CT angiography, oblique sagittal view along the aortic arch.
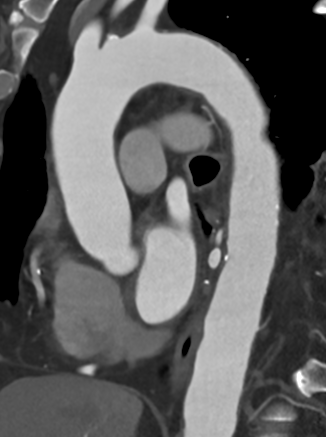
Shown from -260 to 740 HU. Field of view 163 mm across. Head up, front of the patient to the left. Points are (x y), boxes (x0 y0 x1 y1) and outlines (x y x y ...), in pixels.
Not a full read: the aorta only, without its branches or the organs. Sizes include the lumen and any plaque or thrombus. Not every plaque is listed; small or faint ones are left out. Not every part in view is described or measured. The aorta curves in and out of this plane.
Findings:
Aorta from the ascending part to the descending thoracic part outline (143 28 217 45 254 91 263 114 260 135 275 159 275 252 230 436 183 432 204 322 228 253 235 154 227 146 224 117 189 86 152 81 131 93 111 137 128 207 66 207 56 170 53 121 74 55): no aneurysm, dissection or stenosis, greatest width here about 32 mm. Non-calcified plaque or thrombus: outline (222 121 227 122 232 132 232 149 227 146 225 134 227 130 223 127), near 80 HU. Calcified plaque: (226 257); (276 206).
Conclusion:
No aneurysm, dissection or stenosis here. Atherosclerosis, with calcified and non-calcified wall material.